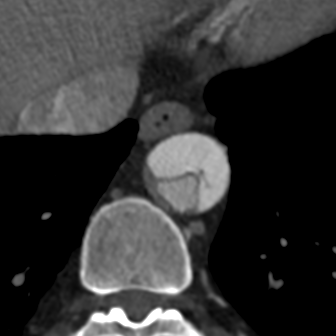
Transverse CT angiography image through the chest.
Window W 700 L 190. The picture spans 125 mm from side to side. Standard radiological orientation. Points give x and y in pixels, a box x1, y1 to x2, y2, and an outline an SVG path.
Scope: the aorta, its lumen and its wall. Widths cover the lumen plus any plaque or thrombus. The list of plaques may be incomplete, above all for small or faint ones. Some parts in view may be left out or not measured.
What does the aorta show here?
Descending thoracic aorta x1=145 y1=134 x2=229 y2=210: dissected, with a true and a false lumen, about 30 mm across. True lumen: outline M187 177L195 179L200 204L178 210L158 190V182Z, on the posterior side, about 220 HU. False lumen: (x=191, y=152), on the left anterior side, about 310 HU. Non-calcified wall material: (x=152, y=181), on the right side.